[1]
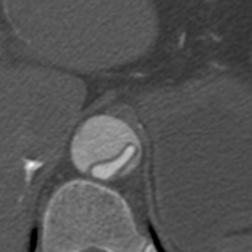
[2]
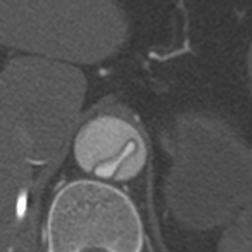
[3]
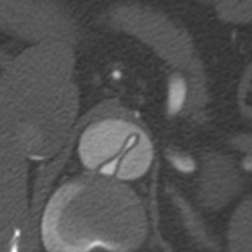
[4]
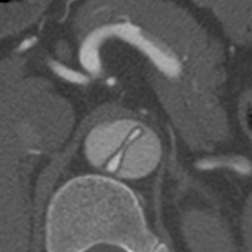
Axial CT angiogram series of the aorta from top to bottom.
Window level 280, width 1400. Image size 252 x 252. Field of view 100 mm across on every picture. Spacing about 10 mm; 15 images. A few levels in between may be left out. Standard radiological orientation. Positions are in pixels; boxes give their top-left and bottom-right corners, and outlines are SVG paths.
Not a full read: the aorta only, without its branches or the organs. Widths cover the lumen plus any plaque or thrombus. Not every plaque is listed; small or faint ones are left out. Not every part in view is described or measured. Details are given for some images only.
Image 2. Aorta x1=74 y1=116 x2=145 y2=181: dissected, with a true and a false lumen, 30 x 25 mm. True lumen: (x=106, y=166), on the posterior side. False lumen: (x=101, y=138), nearly circumferential, about 380 HU.
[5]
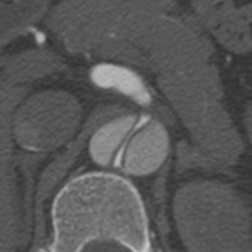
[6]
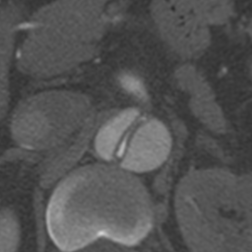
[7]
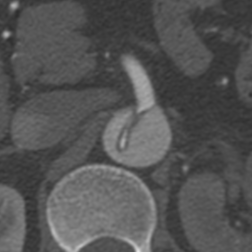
Image 5. Abdominal aorta x1=89 y1=114 x2=169 y2=174: dissection, with two lumens, measuring 32 by 24 mm. True lumen: (x=136, y=125). False lumen: (x=104, y=142), along the right wall; (x=148, y=151), along the left wall.
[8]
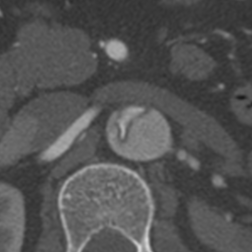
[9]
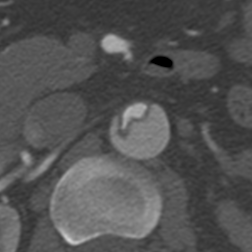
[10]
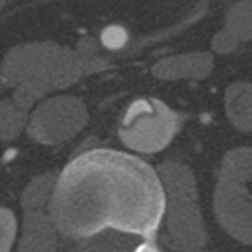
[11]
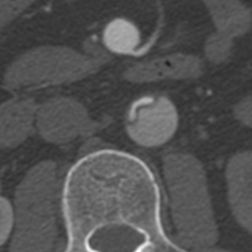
Image 8. Abdominal aorta x1=107 y1=106 x2=171 y2=160: dissected, with a true and a false lumen, 26 x 22 mm. True lumen: (x=129, y=114), on the right anterior side. False lumen: (x=149, y=137), about 280 HU.
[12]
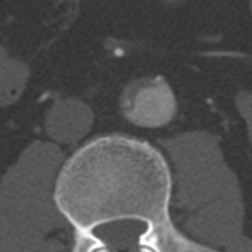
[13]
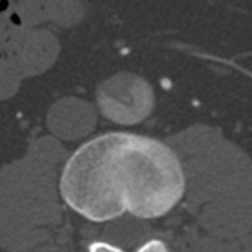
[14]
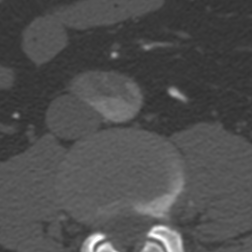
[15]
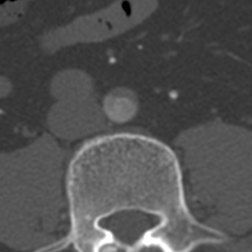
Image 14. Abdominal aorta x1=75 y1=70 x2=139 y2=122: dissected segment, 27 x 18 mm. True lumen: (x=115, y=109), along the left posterior wall. Non-calcified plaque or thrombus: (x=108, y=83), on the right anterior side.
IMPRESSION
Dissection of the aorta, seen from images 1 to 15, widest on image 1 (short axis about 26 mm).